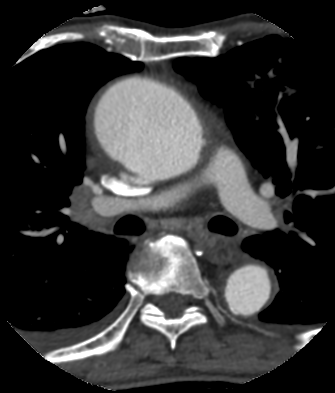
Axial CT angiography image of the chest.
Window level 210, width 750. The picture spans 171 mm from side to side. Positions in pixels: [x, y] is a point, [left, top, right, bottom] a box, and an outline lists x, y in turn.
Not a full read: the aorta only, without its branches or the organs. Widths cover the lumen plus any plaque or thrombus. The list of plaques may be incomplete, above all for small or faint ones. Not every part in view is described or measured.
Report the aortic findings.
[{"segment": "ascending aorta", "location": "outline [133, 77, 151, 80, 171, 88, 190, 106, 197, 120, 207, 128, 211, 138, 211, 151, 207, 160, 200, 167, 139, 185, 128, 178, 116, 175, 96, 151, 90, 139, 92, 103, 105, 86]", "finding": "aneurysm", "size": "short axis about 51 mm (oblique cut)", "non-calcified wall material": "outline [108, 85, 110, 87, 96, 106, 93, 120, 95, 133, 104, 150, 114, 160, 130, 170, 133, 173, 132, 176, 126, 173, 116, 175, 96, 151, 90, 139, 90, 108, 97, 94], on the right side; outline [204, 126, 209, 131, 211, 138, 210, 155, 200, 167, 193, 169, 200, 149, 206, 141, 207, 136, 202, 133], on the left side"},
{"segment": "descending thoracic aorta", "location": "outline [246, 262, 260, 262, 268, 266, 277, 279, 277, 292, 273, 300, 264, 308, 252, 313, 234, 313, 228, 307, 225, 289, 233, 271]", "finding": "not aneurysmal, dissected or narrowed", "size": "29 x 25 mm", "patent lumen": "outline [245, 266, 261, 267, 265, 270, 269, 281, 268, 297, 263, 303, 257, 304, 252, 313, 239, 313, 241, 304, 225, 296, 229, 277]", "non-calcified wall material": "outline [258, 262, 268, 266, 277, 279, 275, 297, 265, 307, 263, 304, 270, 295, 270, 281, 266, 270, 257, 265], along the left wall"}]